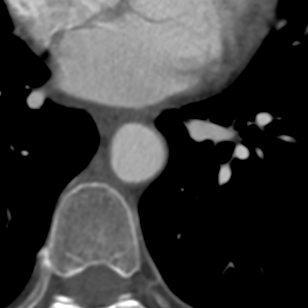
Transverse CT angiography image through the chest.
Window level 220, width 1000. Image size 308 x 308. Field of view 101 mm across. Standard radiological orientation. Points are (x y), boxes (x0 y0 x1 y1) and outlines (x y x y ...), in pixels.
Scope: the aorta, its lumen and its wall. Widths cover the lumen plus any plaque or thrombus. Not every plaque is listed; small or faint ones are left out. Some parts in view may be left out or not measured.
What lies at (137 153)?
Patent lumen of the descending aorta.
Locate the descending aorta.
(102 124 164 188).
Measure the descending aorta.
About 21 mm across.
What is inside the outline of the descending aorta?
Patent lumen: near 380 HU.
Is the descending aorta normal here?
No aneurysm, dissection or stenosis.